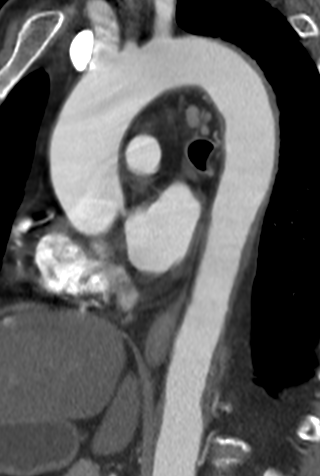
CT angiography, oblique sagittal view along the aortic arch.
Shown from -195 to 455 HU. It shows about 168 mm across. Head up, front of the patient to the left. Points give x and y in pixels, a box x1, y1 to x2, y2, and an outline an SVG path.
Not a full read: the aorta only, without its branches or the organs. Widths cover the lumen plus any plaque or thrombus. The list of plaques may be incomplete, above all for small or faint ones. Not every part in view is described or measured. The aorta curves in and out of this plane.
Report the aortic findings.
Aorta from the ascending part to the diaphragm: x1=50 y1=37 x2=274 y2=475
- finding: single lumen, without dissection or stenosis; this cut does not show the true width
- size: up to about 34 mm wide on this picture
- non-calcified wall material: outline M202 392H205L207 396V403L203 410L199 406Z; outline M218 337L221 338V343L211 360L212 350Z; outline M260 203L263 205L256 217L258 219L252 231L253 236L249 241L245 258L240 264L241 267L238 268V259L245 235L248 233V228Z